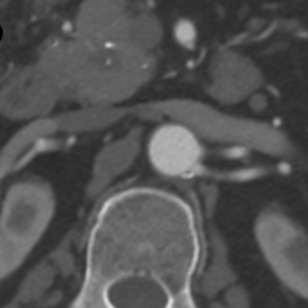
Axial CT angiography image of the abdomen.
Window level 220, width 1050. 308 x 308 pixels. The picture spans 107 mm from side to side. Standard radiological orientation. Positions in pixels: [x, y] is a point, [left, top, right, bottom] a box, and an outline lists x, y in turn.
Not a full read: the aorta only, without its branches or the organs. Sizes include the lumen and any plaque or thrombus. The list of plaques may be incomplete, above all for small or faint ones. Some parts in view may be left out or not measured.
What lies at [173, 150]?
Lumen of the abdominal aorta.
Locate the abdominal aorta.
[150, 127, 195, 178].
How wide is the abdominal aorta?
Measuring 19 by 16 mm.
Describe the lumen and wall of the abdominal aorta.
Lumen: about 410 HU.
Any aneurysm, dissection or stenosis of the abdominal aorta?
Not aneurysmal, dissected or narrowed.